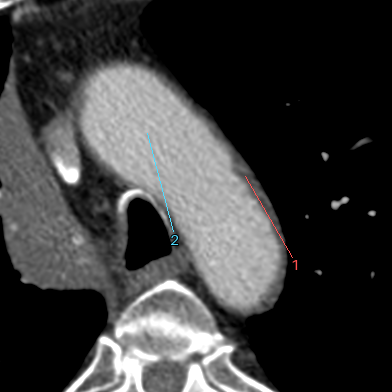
CT angiogram of the upper chest, axial slice.
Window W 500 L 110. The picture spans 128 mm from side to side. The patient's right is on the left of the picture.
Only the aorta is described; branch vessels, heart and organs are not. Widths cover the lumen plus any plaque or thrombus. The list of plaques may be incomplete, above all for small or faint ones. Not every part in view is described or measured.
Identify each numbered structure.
1. Non-calcified wall material in the aortic arch.
2. Patent lumen of the aortic arch.
No aneurysm, dissection or stenosis here. Atherosclerosis, with non-calcified plaque or thrombus.